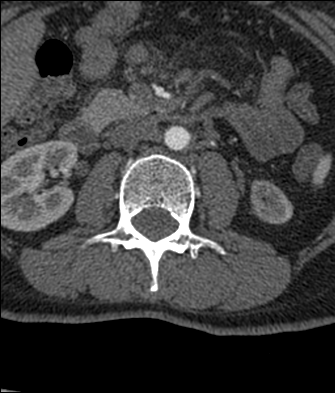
Axial CT angiogram image of the abdomen.
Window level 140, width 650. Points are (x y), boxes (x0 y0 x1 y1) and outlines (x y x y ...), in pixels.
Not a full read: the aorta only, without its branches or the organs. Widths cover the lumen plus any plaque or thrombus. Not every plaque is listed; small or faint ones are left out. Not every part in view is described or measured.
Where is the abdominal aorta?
(165 126 189 150).
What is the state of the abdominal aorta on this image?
No aneurysm, dissection or stenosis.
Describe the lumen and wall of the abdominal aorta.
Lumen: about 310 HU.